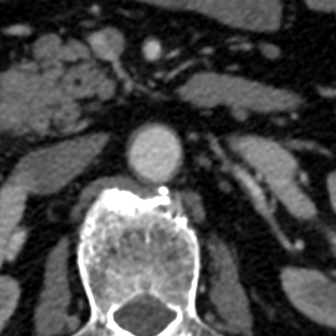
CT angiogram of the abdomen, axial slice.
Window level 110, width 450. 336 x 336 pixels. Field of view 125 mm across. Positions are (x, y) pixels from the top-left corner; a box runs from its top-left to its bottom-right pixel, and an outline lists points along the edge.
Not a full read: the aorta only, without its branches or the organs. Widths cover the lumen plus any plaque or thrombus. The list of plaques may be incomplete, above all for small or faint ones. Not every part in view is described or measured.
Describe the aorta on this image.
Abdominal aorta outline (147, 127) (162, 127) (178, 141) (180, 147) (178, 163) (163, 182) (153, 182) (141, 176) (131, 164) (132, 144): single lumen, without aneurysm or stenosis, 21 x 18 mm.